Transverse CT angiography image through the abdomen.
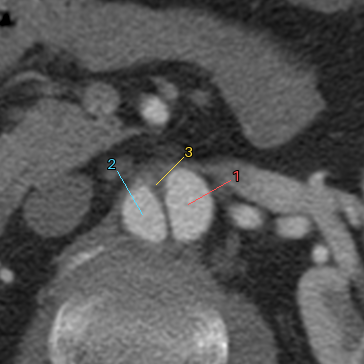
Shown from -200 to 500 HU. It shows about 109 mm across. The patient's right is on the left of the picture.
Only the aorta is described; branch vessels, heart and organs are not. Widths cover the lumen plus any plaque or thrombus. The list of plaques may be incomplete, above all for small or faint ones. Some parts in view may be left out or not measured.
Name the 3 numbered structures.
1. True lumen of the abdominal aorta.
2. False lumen of the abdominal aorta.
3. Non-calcified wall material in the abdominal aorta.
Dissection of the abdominal aorta.